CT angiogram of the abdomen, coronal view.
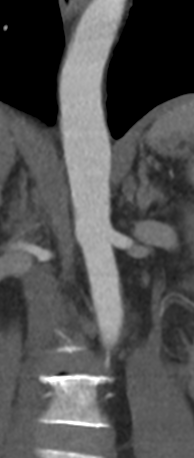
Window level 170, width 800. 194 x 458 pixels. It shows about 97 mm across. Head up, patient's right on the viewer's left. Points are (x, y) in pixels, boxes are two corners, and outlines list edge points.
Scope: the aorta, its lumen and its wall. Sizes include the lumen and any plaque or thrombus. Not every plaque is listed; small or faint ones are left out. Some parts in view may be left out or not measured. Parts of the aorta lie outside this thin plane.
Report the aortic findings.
Aorta from the descending thoracic part to the abdominal part: outline (92, 0) (124, 0) (99, 85) (100, 107) (110, 149) (108, 222) (115, 231) (111, 252) (122, 310) (114, 342) (105, 342) (102, 338) (84, 250) (77, 240) (76, 209) (61, 123) (62, 70) (77, 26)
- finding: not aneurysmal, dissected or narrowed
- size: up to about 22 mm wide on this picture